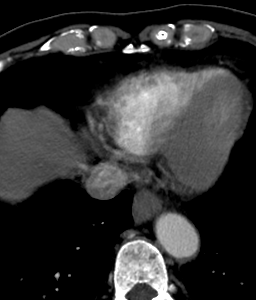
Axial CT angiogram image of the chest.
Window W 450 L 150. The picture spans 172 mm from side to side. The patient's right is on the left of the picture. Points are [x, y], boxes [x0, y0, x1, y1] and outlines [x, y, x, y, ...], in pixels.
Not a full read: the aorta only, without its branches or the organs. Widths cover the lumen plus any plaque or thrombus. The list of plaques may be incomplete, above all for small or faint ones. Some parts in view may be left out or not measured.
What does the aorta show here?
Descending aorta [153, 213, 201, 262]: no aneurysm, dissection or stenosis, short axis about 25 mm (oblique cut). Patent lumen: outline [168, 214, 179, 216, 192, 228, 197, 241, 196, 248, 191, 254, 176, 256, 170, 253, 161, 243, 157, 233, 157, 225, 160, 219]. Non-calcified wall material: outline [162, 213, 167, 214, 162, 216, 157, 222, 156, 237, 153, 233, 153, 224, 155, 218], on the right anterior side; outline [189, 222, 192, 222, 199, 231, 201, 254, 193, 262, 181, 262, 172, 257, 189, 256, 197, 248, 197, 236, 188, 223], on the left posterior side.